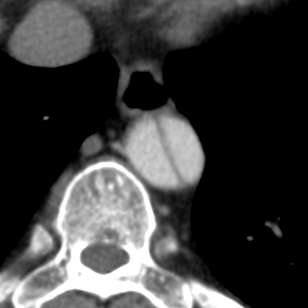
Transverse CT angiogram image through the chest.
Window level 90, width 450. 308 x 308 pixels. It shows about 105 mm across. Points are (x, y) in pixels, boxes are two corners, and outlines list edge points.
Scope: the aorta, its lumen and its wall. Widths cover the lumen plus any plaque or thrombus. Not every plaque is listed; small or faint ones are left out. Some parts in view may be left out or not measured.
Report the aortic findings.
Descending aorta: outline (158, 118) (175, 118) (186, 123) (197, 138) (201, 171) (193, 181) (183, 181) (175, 187) (155, 185) (135, 170) (125, 154) (125, 145) (135, 126) (144, 119)
- finding: dissected, with a true and a false lumen
- size: measuring 27 by 23 mm
- true lumen: outline (163, 118) (186, 123) (195, 136) (201, 152) (201, 171) (193, 181) (185, 181) (176, 166) (174, 149) (166, 145) (168, 133) (162, 130), on the left side
- false lumen: outline (144, 119) (154, 121) (169, 161) (167, 165) (178, 180) (175, 187) (151, 183) (135, 170) (125, 154) (131, 131), on the right side, about 210 HU